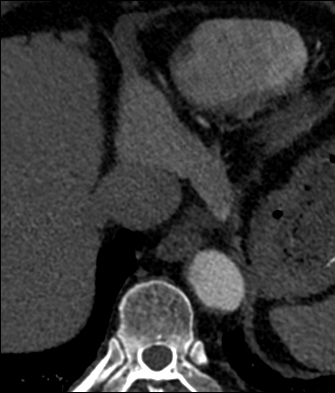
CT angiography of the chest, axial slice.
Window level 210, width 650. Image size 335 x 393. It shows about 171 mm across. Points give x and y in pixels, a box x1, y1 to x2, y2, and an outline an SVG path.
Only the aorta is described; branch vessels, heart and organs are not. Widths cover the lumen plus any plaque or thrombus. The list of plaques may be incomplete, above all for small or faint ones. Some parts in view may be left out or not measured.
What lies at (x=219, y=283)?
Lumen of the descending aorta.
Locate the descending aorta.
x1=191 y1=252 x2=243 y2=309.
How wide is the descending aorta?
Short axis about 24 mm (oblique cut).
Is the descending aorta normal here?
Not aneurysmal, dissected or narrowed.
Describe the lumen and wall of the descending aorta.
Lumen: about 270 HU.